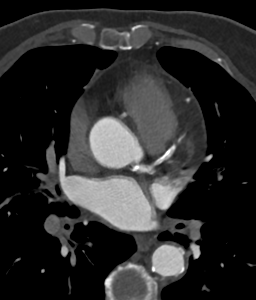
Axial CT angiography image of the chest.
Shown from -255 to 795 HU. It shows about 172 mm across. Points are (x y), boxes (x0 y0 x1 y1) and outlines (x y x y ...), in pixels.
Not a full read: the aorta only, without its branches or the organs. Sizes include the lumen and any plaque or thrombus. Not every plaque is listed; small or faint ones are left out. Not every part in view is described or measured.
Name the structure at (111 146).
Patent lumen of the proximal ascending aorta.
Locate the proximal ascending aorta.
(89 117 142 168).
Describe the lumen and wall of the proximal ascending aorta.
Patent lumen: near 520 HU.
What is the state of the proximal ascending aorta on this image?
Slightly wide (borderline), with no dissection or stenosis.
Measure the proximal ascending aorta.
Measuring 38 by 32 mm.
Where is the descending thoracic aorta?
(151 244 185 278).
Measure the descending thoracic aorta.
About 24 mm across.
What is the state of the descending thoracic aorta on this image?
No aneurysm, dissection or stenosis.
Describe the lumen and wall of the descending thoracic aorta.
Patent lumen: near 500 HU. Calcified plaque: (153 269), along the right posterior wall; (182 269), on the left posterior side.